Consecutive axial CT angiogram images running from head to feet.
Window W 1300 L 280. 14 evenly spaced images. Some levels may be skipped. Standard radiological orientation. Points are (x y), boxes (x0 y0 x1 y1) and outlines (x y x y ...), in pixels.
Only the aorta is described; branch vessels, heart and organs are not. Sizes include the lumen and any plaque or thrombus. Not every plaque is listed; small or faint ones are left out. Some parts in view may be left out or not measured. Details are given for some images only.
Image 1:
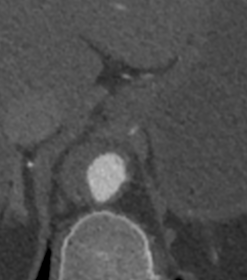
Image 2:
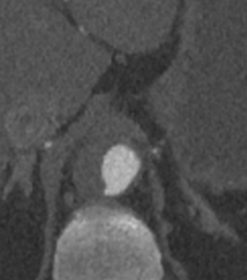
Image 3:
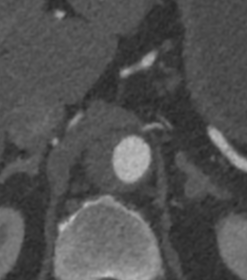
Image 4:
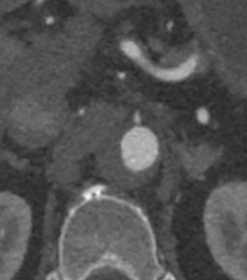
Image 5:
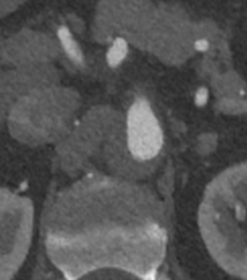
Image 3. Aorta outline (132 135 139 137 149 147 147 168 134 181 120 187 108 187 94 181 85 166 89 152 106 141 120 141): dissection, with two lumens. True lumen: (131 158), along the left wall. False lumen: (99 165), on the right side, near 50 HU.
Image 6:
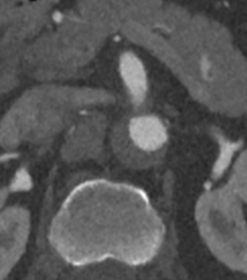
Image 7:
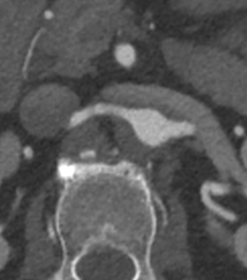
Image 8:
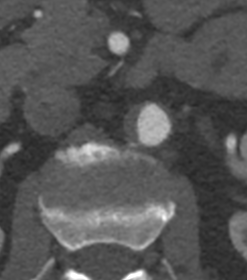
Image 6. Abdominal aorta outline (136 117 155 117 165 127 167 135 159 158 143 168 124 164 114 148 118 129): dissection. True lumen: (148 133), along the left anterior wall. False lumen: (130 153), on the right posterior side, about 50 HU.
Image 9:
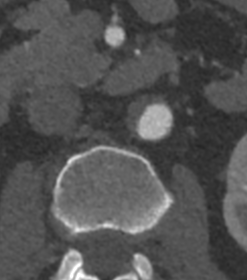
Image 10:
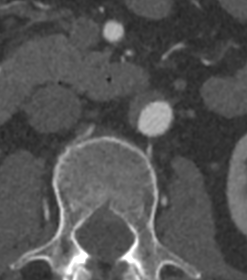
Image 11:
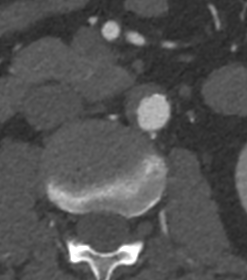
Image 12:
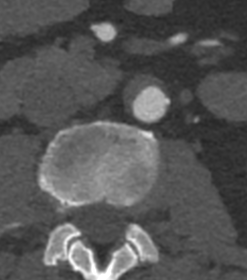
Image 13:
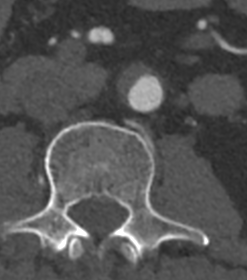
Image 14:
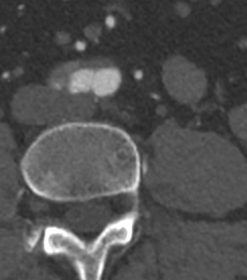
Image 12. Abdominal aorta outline (144 76 155 78 163 86 167 98 163 114 151 122 137 118 126 101 128 86): dissection. True lumen: (150 104), along the left posterior wall. False lumen: (136 88), on the right anterior side, about 70 HU.
Impression:
Dissection of the aorta, seen from images 1 to 13, widest on image 4.